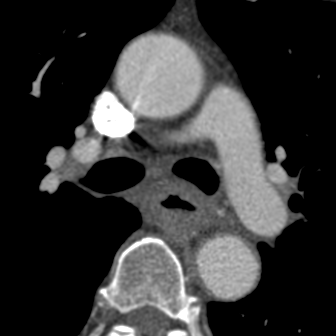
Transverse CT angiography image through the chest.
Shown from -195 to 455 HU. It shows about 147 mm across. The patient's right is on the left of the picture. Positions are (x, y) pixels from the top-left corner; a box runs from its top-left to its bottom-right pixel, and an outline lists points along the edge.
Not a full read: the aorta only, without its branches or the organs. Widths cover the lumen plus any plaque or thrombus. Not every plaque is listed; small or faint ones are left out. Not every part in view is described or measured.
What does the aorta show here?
Ascending aorta (117, 35)-(201, 116): borderline calibre; not dissected or narrowed, about 37 mm across.
Descending thoracic aorta (191, 234)-(258, 297): single lumen, without aneurysm or stenosis, about 29 mm across. Non-calcified wall material: outline (196, 249) (198, 254) (195, 262) (202, 280) (200, 284) (191, 269) (191, 257), on the right side.